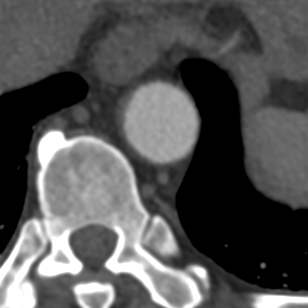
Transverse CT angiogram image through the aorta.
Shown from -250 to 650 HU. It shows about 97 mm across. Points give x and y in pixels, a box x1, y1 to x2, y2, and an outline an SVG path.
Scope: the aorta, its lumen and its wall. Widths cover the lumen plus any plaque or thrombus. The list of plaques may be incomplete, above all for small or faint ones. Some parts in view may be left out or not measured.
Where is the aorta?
Outline M152 83L178 89L196 113V132L189 150L166 162L144 156L118 126L120 101L131 89Z.
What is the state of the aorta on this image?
Not aneurysmal, dissected or narrowed.
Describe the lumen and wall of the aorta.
Patent lumen: about 320 HU. Non-calcified plaque or thrombus: outline M127 93L132 98L124 113V126L120 127L118 107Z, on the right side, about 60 HU.
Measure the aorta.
26 x 23 mm.